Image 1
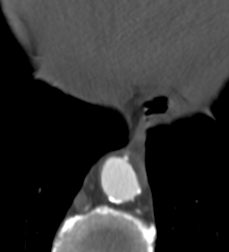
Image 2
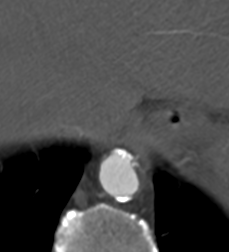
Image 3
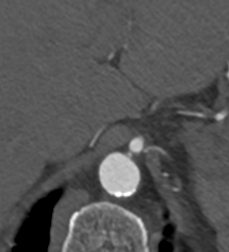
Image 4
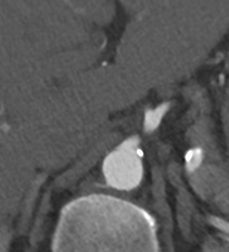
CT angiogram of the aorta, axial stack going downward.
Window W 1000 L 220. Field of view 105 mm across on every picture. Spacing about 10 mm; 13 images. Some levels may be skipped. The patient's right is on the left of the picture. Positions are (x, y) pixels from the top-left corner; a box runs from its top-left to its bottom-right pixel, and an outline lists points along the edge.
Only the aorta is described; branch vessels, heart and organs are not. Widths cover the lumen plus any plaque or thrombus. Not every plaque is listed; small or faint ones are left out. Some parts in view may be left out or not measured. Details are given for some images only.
Image 2. Aorta (100, 148)-(145, 202): single lumen, without aneurysm or stenosis, measuring 25 by 21 mm. Patent lumen: (118, 176). Non-calcified plaque or thrombus: (138, 171), on the left side. Wall calcification: (120, 152), along the anterior wall; (122, 199), along the posterior wall.
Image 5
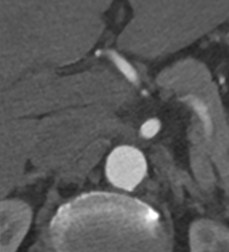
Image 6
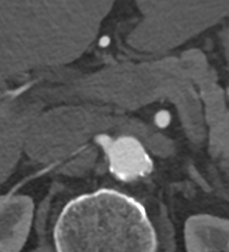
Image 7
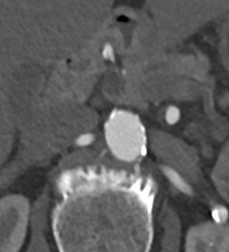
Image 5. Aorta (106, 145)-(145, 190): single lumen, without aneurysm or stenosis, measuring 22 by 18 mm.
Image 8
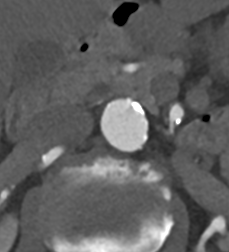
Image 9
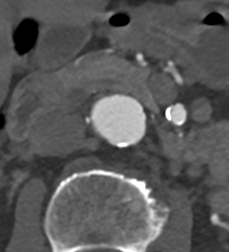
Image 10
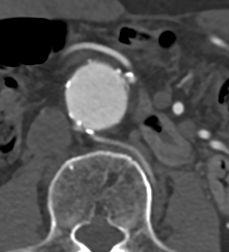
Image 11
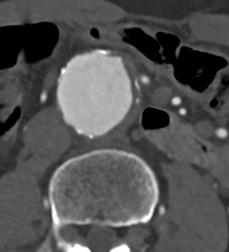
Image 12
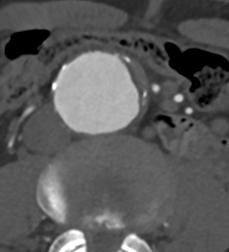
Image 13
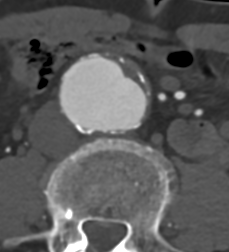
Image 13. Abdominal aorta (59, 53)-(150, 135): aneurysmal, diameter about 40 mm. Non-calcified plaque or thrombus: (129, 69), on the left anterior side. Wall calcification: (79, 128), along the right posterior wall; (142, 79), along the left anterior wall.
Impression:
Aneurysm of the abdominal aorta, seen from images 10 to 13, widest on image 11 (short axis about 39 mm). Calcified plaque and non-calcified plaque or thrombus.